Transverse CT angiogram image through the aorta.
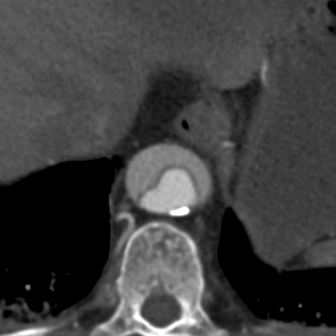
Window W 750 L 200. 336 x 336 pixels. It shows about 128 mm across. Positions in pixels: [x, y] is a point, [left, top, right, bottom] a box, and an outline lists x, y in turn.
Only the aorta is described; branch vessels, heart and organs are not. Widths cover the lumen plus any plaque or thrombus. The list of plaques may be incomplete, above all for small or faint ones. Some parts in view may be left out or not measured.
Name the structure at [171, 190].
True lumen of the aorta.
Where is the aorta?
[128, 148, 208, 215].
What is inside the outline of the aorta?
True lumen: [171, 190], on the posterior side, about 360 HU. False lumen: [144, 174], along the right wall, about 210 HU. Wall calcification: [183, 211], on the left posterior side.
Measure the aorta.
Measuring 31 by 26 mm.
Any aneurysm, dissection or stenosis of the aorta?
Dissection, with two lumens.